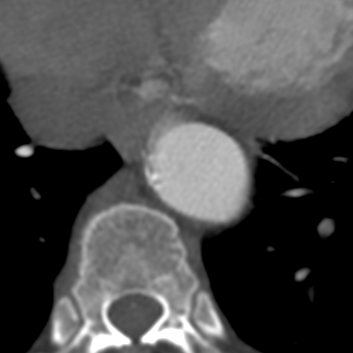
Transverse CT angiography image through the chest.
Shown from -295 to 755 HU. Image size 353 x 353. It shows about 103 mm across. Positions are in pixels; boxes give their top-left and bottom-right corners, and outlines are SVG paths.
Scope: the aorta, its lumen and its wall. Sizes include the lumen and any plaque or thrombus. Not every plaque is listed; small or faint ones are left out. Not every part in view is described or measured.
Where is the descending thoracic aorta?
x1=145 y1=123 x2=245 y2=218.
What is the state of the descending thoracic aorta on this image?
No aneurysm, dissection or stenosis.
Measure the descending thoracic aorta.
Short axis about 26 mm (oblique cut).
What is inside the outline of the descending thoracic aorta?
Lumen: near 450 HU.